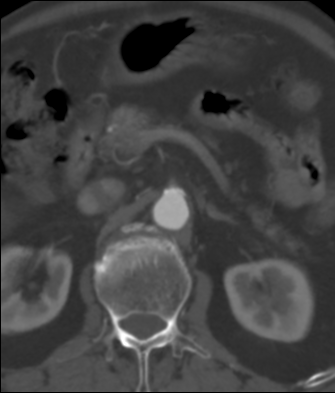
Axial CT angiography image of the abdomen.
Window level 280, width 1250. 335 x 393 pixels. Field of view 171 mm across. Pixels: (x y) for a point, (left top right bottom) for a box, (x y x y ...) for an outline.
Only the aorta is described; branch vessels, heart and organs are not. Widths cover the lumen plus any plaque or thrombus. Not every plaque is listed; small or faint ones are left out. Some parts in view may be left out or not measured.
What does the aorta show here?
[{"segment": "abdominal aorta", "location": "outline (170 186 178 186 184 192 184 200 188 206 186 222 177 230 160 226 153 219 153 207 161 197 161 191)", "finding": "no aneurysm, dissection or stenosis", "size": "short axis about 18 mm (oblique cut)", "contrast-filled lumen": "about 470 HU"}]